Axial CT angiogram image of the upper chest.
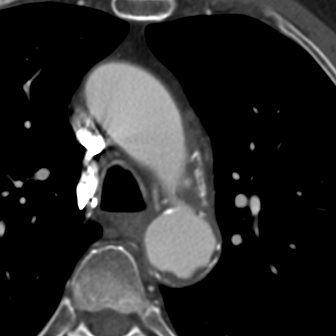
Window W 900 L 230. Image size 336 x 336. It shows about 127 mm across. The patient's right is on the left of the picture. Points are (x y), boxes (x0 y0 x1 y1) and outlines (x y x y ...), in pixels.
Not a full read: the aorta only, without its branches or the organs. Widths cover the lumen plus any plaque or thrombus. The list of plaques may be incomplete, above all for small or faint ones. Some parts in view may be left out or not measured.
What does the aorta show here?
Aortic arch outline (103 64 128 64 143 70 175 104 183 142 198 156 203 176 201 207 217 240 214 265 200 277 173 284 151 277 145 269 145 234 160 214 165 187 153 168 113 141 90 114 87 82): wall partly thickened by non-enhancing material, cut lengthwise, about 27 mm wide. Wall thickening: (150 268); (173 278); (199 272). Wall calcification: (169 211).